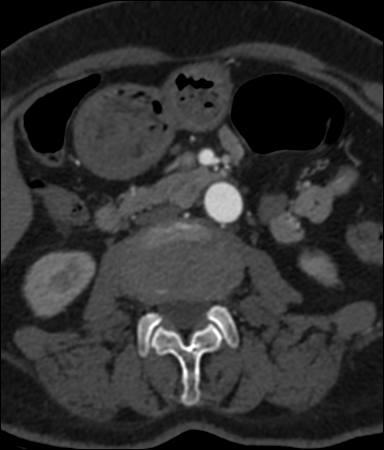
Transverse CT angiogram image through the abdomen.
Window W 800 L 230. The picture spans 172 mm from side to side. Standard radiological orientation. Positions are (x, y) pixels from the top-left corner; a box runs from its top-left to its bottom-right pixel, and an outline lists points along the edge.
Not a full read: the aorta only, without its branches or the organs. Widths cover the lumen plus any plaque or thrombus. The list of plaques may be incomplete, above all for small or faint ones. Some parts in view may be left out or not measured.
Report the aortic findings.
Abdominal aorta: (206, 183)-(240, 221)
- finding: single lumen, without aneurysm or stenosis
- size: diameter about 17 mm